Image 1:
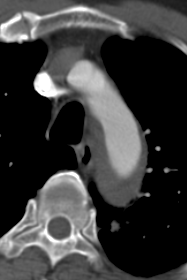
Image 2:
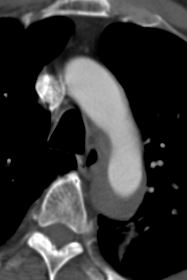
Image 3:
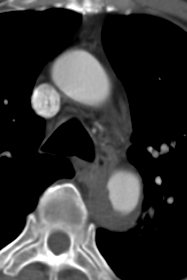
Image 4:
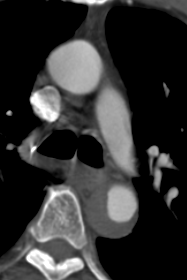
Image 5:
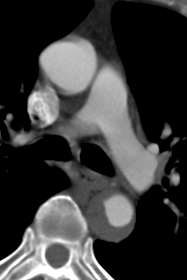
Consecutive axial CT angiography images running from head to feet.
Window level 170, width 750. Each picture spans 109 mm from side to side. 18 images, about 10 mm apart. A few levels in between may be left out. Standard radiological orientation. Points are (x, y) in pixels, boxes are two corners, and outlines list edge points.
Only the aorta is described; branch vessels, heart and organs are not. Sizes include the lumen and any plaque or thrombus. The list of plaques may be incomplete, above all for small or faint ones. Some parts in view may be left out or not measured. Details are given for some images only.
Image 2. Aortic arch outline (75, 56) (91, 56) (114, 75) (128, 98) (130, 112) (133, 114) (136, 127) (141, 136) (145, 186) (140, 204) (126, 219) (116, 219) (100, 211) (91, 199) (93, 177) (101, 161) (98, 138) (77, 100) (66, 93) (62, 93) (56, 87) (56, 82) (63, 72) (63, 66): wall partly thickened by non-enhancing material, seen along its length, about 30 mm in width. Lumen: (96, 92). Wall thickening: (110, 202); (139, 138).
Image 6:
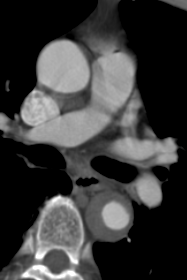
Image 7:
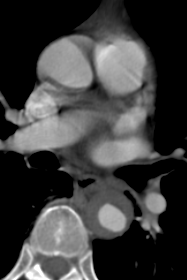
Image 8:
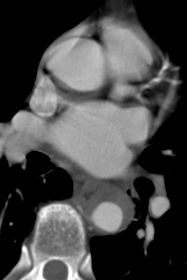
Image 8. Descending aorta outline (105, 184) (114, 184) (130, 198) (133, 203) (133, 219) (124, 228) (100, 233) (86, 216) (86, 209) (89, 198): non-enhancing thickening of the wall that narrows the lumen, 28 x 28 mm. Lumen: (107, 216), on the posterior side, taking 40% of the vessel's area. Wall thickening: (99, 230), on the right posterior side; (110, 193), along the anterior wall.
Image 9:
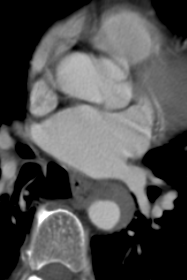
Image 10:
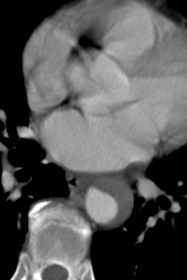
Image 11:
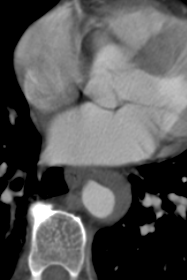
Image 11. Descending aorta outline (96, 169) (109, 169) (119, 172) (125, 177) (129, 185) (130, 202) (128, 209) (118, 220) (110, 223) (103, 223) (92, 218) (83, 208) (81, 200) (82, 181): non-enhancing wall thickening beside a narrowed lumen, measuring 32 by 29 mm. Lumen: (98, 200), on the right posterior side, 40% of the cross-section. Wall thickening: (112, 182), nearly circumferential.
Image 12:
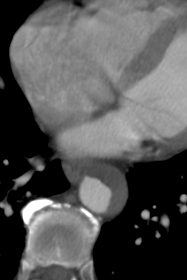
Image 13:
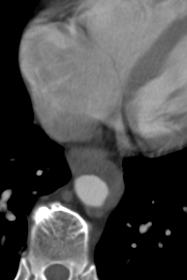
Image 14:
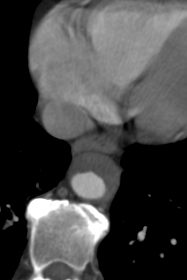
Image 13. Descending aorta outline (91, 160) (106, 160) (110, 162) (121, 176) (123, 194) (112, 209) (103, 212) (89, 212) (75, 189) (77, 171): non-enhancing wall thickening beside a narrowed lumen, measuring 32 by 28 mm. Lumen: (91, 190), on the right posterior side, 40% of the cross-section. Wall thickening: (107, 172).
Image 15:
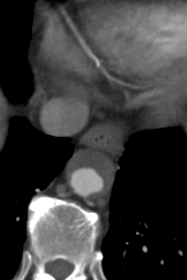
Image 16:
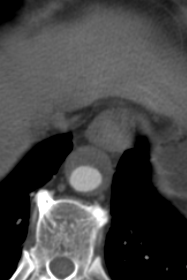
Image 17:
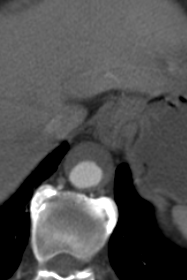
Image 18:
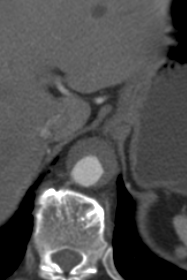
Image 18. Aorta outline (86, 136) (98, 136) (109, 142) (115, 154) (117, 172) (110, 181) (99, 186) (78, 185) (70, 179) (67, 170) (67, 156) (71, 147) (78, 139): non-enhancing wall thickening beside a narrowed lumen, diameter about 30 mm. Lumen: (87, 171), on the right posterior side, taking 30% of the vessel's area. Wall thickening: (95, 147), nearly circumferential.
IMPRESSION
Non-enhancing wall thickening of the aortic arch and descending aorta, seen from images 1 to 18.